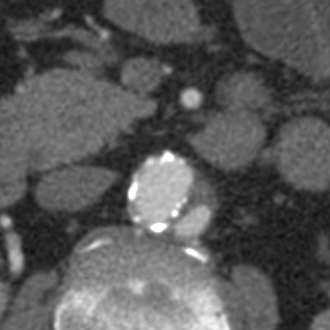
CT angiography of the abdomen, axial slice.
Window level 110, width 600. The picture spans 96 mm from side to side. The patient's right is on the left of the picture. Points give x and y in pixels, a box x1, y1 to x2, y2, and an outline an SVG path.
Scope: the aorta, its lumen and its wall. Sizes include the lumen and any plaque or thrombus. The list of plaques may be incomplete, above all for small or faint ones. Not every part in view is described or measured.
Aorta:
Abdominal aorta x1=130 y1=153 x2=210 y2=235: dissection, with two lumens, diameter about 24 mm. True lumen: (x=162, y=186), on the right anterior side, about 250 HU. False lumen: outline M200 206L210 211L203 227L195 235H177L176 224Z, along the left posterior wall, near 220 HU. Non-calcified plaque or thrombus: outline M194 175L208 188L210 205H200L183 215L181 206L190 200L188 188Z, on the left side, about 50 HU. Wall calcification: (x=131, y=193), along the right anterior wall; (x=158, y=227), along the right posterior wall; (x=174, y=213), along the left posterior wall.
Impression:
Dissection of the abdominal aorta. Aortic wall calcification.